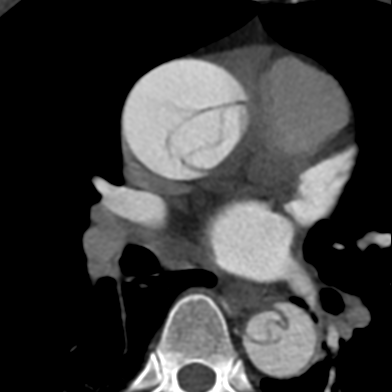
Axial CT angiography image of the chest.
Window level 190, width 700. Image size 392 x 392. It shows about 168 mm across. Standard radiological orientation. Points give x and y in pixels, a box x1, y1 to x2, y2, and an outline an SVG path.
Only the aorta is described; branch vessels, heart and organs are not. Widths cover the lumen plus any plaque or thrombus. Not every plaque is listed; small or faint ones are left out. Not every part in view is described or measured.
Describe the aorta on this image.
Ascending aorta x1=123 y1=60 x2=247 y2=179: dissection, measuring 57 by 50 mm. True lumen: (x=216, y=135), on the left posterior side. False lumen: (x=164, y=110), about 370 HU.
Descending thoracic aorta x1=243 y1=302 x2=316 y2=376: dissected, with a true and a false lumen, 32 x 31 mm. True lumen: outline M264 311H275L280 315V320L275 322L282 328L274 341H254L246 335L248 321Z, on the right anterior side; outline M278 302L290 303L300 310L286 316L274 306Z, on the anterior side. False lumen: (x=291, y=351), on the left posterior side, near 300 HU.
Stanford type A dissection, since it involves the ascending aorta.